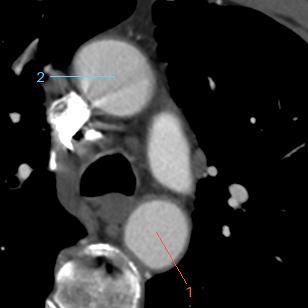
Axial CT angiography image of the chest.
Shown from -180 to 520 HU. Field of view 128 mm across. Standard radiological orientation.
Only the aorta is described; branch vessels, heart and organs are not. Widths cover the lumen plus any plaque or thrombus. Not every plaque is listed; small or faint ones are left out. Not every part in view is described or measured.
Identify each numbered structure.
1. Contrast-filled lumen of the descending aorta.
2. Contrast-filled lumen of the ascending aorta.
No aneurysm, dissection or stenosis here.